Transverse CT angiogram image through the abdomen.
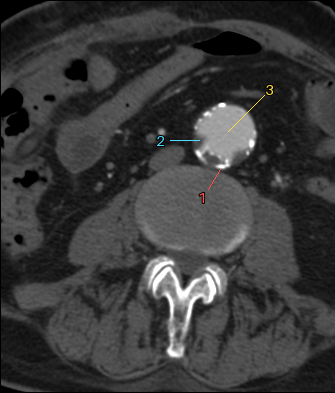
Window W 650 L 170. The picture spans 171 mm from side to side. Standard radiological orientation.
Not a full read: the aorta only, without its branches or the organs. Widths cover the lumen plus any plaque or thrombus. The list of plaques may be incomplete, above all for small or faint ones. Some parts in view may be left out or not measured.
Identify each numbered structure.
1. Calcified plaque in the abdominal aorta.
2. Non-calcified wall material in the abdominal aorta.
3. Patent lumen of the abdominal aorta.
Aneurysm of the abdominal aorta. Calcified and non-calcified wall material.